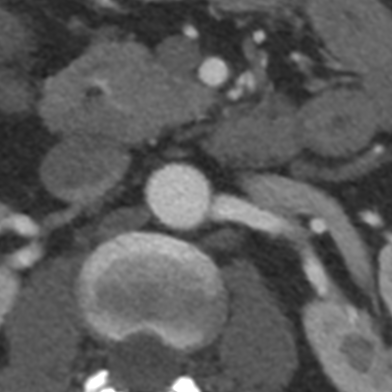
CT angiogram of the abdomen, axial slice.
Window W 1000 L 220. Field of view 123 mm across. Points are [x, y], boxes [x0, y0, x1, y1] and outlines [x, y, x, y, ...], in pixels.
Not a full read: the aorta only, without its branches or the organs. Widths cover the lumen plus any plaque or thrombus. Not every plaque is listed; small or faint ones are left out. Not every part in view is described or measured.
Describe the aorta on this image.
Abdominal aorta [148, 165, 235, 226]: no aneurysm, dissection or stenosis, short axis about 18 mm (oblique cut).